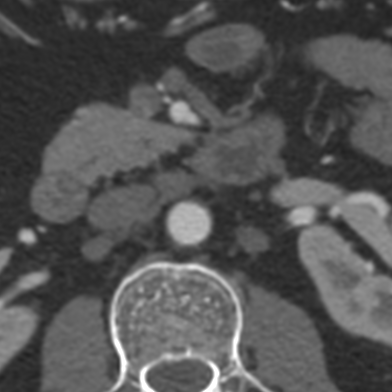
Axial CT angiogram image of the abdomen.
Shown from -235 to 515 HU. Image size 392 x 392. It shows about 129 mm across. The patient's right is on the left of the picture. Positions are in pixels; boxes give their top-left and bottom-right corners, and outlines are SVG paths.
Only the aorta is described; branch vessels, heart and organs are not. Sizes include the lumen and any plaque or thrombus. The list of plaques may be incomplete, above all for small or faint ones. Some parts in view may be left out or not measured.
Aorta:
Abdominal aorta x1=169 y1=204 x2=208 y2=242: unremarkable, diameter about 13 mm.
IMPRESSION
Normal aorta here.